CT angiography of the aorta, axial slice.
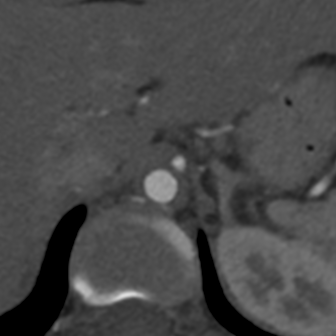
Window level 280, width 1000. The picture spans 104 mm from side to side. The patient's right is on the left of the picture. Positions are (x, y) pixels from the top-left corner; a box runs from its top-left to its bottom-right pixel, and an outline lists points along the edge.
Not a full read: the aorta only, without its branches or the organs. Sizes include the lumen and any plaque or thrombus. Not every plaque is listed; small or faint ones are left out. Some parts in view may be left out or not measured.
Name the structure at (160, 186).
Lumen of the aorta.
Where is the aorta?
Outline (152, 172) (168, 172) (174, 178) (174, 194) (167, 201) (156, 201) (147, 194) (145, 179).
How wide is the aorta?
Diameter about 10 mm.
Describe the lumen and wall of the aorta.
Lumen: about 390 HU.
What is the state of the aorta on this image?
No aneurysm, dissection or stenosis.